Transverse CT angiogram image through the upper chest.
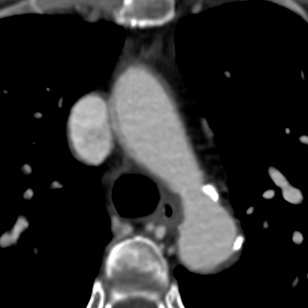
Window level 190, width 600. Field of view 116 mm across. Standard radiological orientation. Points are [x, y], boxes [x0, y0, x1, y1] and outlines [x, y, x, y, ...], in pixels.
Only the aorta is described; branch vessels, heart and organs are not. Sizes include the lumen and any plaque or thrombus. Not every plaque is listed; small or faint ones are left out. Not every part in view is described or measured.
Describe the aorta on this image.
Aortic arch outline [128, 69, 144, 70, 163, 89, 181, 124, 184, 140, 200, 178, 218, 194, 218, 204, 241, 234, 240, 247, 211, 267, 191, 267, 180, 256, 176, 221, 182, 215, 182, 196, 164, 178, 137, 160, 112, 128, 110, 101, 119, 78]: no aneurysm, dissection or stenosis, cut lengthwise, about 23 mm wide. Wall calcification: [214, 196]; [238, 243].